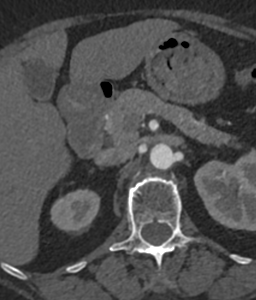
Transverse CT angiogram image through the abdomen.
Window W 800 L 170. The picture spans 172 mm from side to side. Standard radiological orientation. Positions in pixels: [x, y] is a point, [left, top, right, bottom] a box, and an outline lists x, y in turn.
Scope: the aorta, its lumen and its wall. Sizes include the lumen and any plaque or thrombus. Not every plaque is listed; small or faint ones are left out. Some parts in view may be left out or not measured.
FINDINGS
Abdominal aorta outline [157, 144, 165, 144, 177, 155, 177, 159, 166, 168, 156, 167, 151, 162, 150, 154]: no aneurysm, dissection or stenosis, about 17 mm across.
Conclusion:
No aneurysm, dissection or stenosis here.